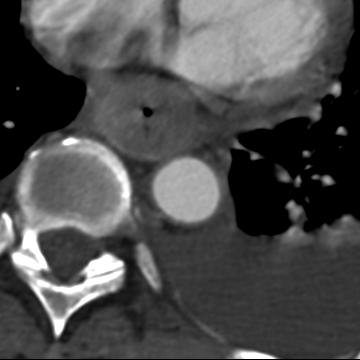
Transverse CT angiogram image through the chest.
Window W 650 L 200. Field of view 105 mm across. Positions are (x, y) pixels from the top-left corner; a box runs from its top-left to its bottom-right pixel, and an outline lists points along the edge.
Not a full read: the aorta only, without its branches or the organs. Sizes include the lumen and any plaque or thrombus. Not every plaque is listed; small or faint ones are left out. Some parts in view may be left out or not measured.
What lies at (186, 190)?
Lumen of the descending aorta.
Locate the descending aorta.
(153, 158)-(218, 221).
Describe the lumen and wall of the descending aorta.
Lumen: about 310 HU.
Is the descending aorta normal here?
Not aneurysmal, dissected or narrowed.
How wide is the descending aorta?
Diameter about 19 mm.